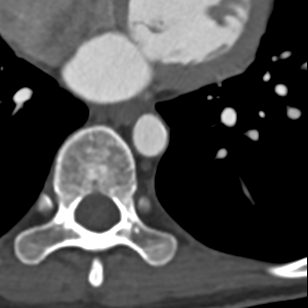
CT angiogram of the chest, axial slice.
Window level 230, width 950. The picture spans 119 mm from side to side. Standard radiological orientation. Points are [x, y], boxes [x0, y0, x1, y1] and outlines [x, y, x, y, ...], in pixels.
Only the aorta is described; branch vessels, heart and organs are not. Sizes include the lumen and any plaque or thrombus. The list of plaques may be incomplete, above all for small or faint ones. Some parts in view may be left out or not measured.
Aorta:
Descending thoracic aorta [136, 116, 170, 154]: not aneurysmal, dissected or narrowed, diameter about 14 mm.
Conclusion:
No aneurysm, dissection or stenosis here.